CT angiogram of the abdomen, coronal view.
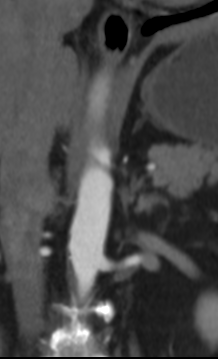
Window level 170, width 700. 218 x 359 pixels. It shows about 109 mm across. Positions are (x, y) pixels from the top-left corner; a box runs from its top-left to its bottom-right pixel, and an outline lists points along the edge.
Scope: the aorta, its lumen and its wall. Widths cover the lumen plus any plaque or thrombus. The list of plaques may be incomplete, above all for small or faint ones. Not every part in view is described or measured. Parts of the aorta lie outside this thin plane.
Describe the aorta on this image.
Abdominal aorta outline (93, 146) (105, 146) (109, 151) (107, 173) (112, 187) (109, 194) (107, 229) (103, 241) (103, 255) (107, 260) (107, 267) (97, 270) (90, 288) (86, 293) (80, 293) (78, 279) (70, 258) (70, 231) (77, 210) (82, 176) (88, 166) (98, 163) (91, 152): single lumen, without aneurysm or stenosis, up to about 17 mm wide on this picture.